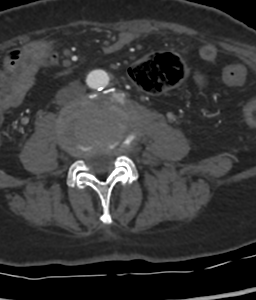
CT angiogram of the abdomen, axial slice.
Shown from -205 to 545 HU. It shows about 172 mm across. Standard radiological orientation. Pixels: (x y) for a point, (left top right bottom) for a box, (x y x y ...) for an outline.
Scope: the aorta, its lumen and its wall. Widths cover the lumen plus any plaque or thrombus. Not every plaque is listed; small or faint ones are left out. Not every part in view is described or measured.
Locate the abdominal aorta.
(87 70 108 90).
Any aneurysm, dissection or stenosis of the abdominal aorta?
Single lumen, without aneurysm or stenosis.
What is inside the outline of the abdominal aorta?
Patent lumen: about 330 HU. Calcified plaque: (100 88), along the posterior wall.
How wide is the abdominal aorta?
Diameter about 15 mm.